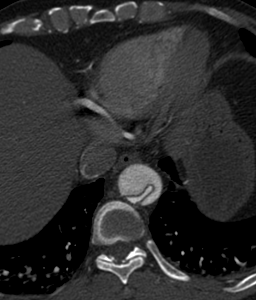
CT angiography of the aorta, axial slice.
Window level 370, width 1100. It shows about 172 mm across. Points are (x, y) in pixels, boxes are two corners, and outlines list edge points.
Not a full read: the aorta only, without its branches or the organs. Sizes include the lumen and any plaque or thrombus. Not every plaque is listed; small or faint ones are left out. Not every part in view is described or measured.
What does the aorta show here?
Aorta: outline (135, 163) (146, 164) (157, 173) (161, 180) (161, 191) (159, 196) (151, 203) (145, 205) (131, 203) (119, 192) (118, 188) (118, 178) (121, 172) (130, 164)
- finding: dissected, with a true and a false lumen
- size: diameter about 29 mm
- true lumen: outline (149, 184) (152, 184) (154, 188) (139, 203) (131, 203) (125, 197) (126, 195) (140, 195), on the posterior side
- false lumen: (134, 178), around most of the circumference, near 420 HU